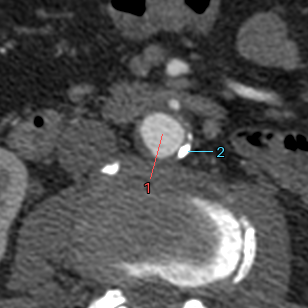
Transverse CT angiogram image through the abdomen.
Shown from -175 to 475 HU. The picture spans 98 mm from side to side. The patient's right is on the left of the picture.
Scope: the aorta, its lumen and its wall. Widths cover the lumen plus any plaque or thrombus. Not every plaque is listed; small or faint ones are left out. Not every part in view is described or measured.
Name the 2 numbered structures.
1. Patent lumen of the abdominal aorta.
2. Wall calcification in the abdominal aorta.
No aneurysm, dissection or stenosis here. Atherosclerosis, with aortic wall calcification.